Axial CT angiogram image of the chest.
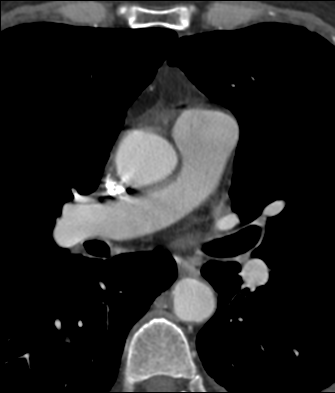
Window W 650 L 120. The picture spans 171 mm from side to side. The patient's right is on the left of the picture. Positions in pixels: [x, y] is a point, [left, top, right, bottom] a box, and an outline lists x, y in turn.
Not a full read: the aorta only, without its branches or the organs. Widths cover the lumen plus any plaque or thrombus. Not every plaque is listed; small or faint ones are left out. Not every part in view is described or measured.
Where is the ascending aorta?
[117, 130, 175, 182].
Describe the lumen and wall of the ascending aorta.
Contrast-filled lumen: near 260 HU.
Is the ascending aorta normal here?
Not aneurysmal, dissected or narrowed.
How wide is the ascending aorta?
32 x 27 mm.
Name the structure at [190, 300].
Contrast-filled lumen of the descending aorta.
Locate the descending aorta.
[169, 279, 213, 323].
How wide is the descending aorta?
25 x 22 mm.
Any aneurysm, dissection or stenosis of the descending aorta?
Not aneurysmal, dissected or narrowed.
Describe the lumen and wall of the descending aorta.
Contrast-filled lumen: near 260 HU. Non-calcified plaque or thrombus: [171, 306], on the right side.